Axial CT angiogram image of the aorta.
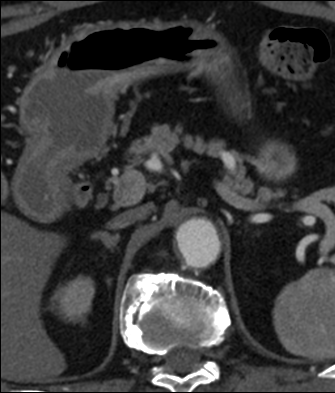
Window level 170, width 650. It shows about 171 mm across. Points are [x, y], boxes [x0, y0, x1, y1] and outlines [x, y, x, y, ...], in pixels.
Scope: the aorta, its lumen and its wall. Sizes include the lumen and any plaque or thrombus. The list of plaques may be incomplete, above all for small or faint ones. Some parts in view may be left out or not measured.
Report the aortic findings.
Aorta [174, 219, 220, 265]: single lumen, without aneurysm or stenosis, diameter about 25 mm. Non-calcified wall material: outline [175, 240, 185, 258, 185, 265, 182, 265, 174, 254], on the right posterior side.